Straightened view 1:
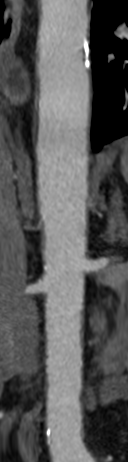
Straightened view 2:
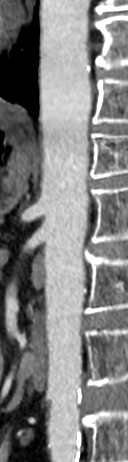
Straightened (curved planar) CT angiography reformats of the aorta in two planes at right angles.
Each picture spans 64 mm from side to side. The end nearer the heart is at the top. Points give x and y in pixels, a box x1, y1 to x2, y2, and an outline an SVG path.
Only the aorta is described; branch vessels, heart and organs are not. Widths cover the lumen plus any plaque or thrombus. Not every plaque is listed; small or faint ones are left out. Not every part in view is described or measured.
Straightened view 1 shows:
Aorta from the descending thoracic part to the abdominal part outline M41 0H86L92 84L85 129L89 193L83 256L88 257L82 262L84 322L80 336L84 349L80 352L79 404L81 440L94 461H52L46 433L48 343L46 297L42 294L46 240L38 206L39 132L34 112Z: no aneurysm, dissection or stenosis, up to about 26 mm wide on this picture. Non-calcified wall material: (x=36, y=108), about 50 HU. Calcified plaque: (x=48, y=432); (x=86, y=47).
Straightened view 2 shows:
Aorta from the descending thoracic part to the abdominal part outline M42 0H88L91 102L89 154L84 157L88 211L81 249L86 290L79 338L83 387L79 461H53L46 451L51 412L45 391V361L49 358L45 347L46 244L39 241L44 155L38 113Z: no aneurysm, dissection or stenosis, up to about 26 mm wide on this picture. Calcified plaque: (x=78, y=442); (x=79, y=392); (x=88, y=68).
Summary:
No aneurysm, dissection or stenosis here. Atherosclerosis, with calcified and non-calcified wall material.